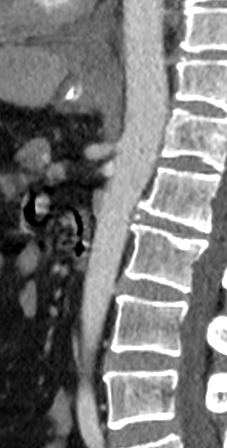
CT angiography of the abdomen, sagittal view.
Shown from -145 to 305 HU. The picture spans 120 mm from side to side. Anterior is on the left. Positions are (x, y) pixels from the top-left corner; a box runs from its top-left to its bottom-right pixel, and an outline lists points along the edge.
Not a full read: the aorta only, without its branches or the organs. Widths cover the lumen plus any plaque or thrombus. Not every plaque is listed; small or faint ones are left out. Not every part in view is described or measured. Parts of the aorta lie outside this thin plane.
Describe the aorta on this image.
Aorta from the descending thoracic part to the abdominal part outline (124, 0) (162, 0) (166, 12) (161, 42) (170, 111) (157, 159) (133, 208) (136, 210) (95, 348) (90, 360) (85, 360) (82, 302) (101, 198) (110, 180) (104, 175) (104, 164) (114, 159) (113, 145) (124, 133) (127, 111): no aneurysm, dissection or stenosis, up to about 22 mm wide on this picture.